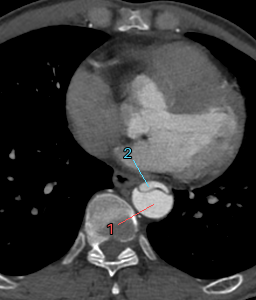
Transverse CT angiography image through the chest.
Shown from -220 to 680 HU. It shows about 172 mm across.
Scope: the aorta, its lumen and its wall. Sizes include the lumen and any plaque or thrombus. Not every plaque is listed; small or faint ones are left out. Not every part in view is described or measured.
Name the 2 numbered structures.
1. False lumen of the descending aorta.
2. True lumen of the descending aorta.
Dissection of the descending aorta.